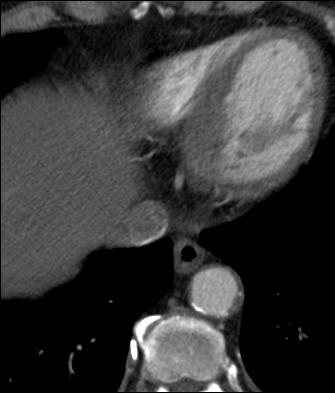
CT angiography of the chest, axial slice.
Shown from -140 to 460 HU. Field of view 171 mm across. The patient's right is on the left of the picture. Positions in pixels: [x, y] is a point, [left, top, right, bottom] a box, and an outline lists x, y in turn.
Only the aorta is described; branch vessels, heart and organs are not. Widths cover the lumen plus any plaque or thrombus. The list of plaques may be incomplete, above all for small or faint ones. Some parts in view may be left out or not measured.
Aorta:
Descending aorta [191, 269, 243, 317]: not aneurysmal, dissected or narrowed, about 26 mm across. Lumen: [214, 289]. Non-calcified wall material: [237, 303], along the left wall. Calcified plaque: [198, 309], along the right posterior wall.
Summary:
No aneurysm, dissection or stenosis here. Atherosclerosis, with calcified and non-calcified wall material.